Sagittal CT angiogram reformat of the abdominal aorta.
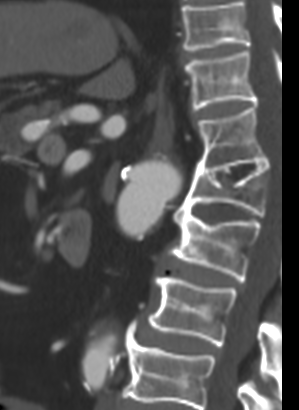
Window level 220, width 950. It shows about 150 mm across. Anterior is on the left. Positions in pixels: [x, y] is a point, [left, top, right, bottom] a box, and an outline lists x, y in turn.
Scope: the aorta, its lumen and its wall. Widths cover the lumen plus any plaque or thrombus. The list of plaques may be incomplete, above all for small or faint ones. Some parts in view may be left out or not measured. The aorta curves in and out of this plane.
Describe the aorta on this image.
Abdominal aorta: [117, 160, 184, 239]
- finding: single lumen, without dissection or stenosis; this cut does not show the true width
- size: greatest width here about 24 mm
- non-calcified plaque or thrombus: [175, 163], near 50 HU
- calcified plaque: [123, 173]
Abdominal aorta: [82, 320, 124, 380]
- finding: single lumen, without aneurysm or stenosis
- size: cut off-center by this plane
- lumen: outline [108, 333, 112, 333, 116, 338, 114, 351, 110, 351, 107, 355, 108, 370, 104, 380, 96, 380, 84, 374, 82, 360, 90, 343], about 370 HU
- non-calcified plaque or thrombus: [106, 326]
- calcified plaque: [111, 361]